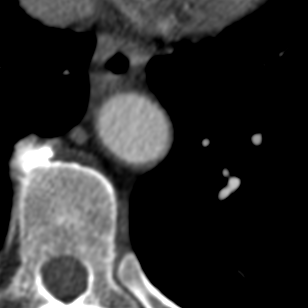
CT angiogram of the chest, axial slice.
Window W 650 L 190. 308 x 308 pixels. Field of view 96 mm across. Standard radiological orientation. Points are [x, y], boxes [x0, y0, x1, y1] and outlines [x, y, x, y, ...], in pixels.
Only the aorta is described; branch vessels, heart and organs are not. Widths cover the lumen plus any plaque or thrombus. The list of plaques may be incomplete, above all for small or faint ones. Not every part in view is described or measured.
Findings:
Descending aorta outline [117, 96, 148, 100, 163, 116, 165, 142, 152, 160, 128, 162, 100, 136, 102, 109]: single lumen, without aneurysm or stenosis, about 19 mm wide, cut at a slant.
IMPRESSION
No aneurysm, dissection or stenosis here.